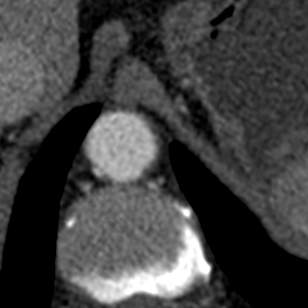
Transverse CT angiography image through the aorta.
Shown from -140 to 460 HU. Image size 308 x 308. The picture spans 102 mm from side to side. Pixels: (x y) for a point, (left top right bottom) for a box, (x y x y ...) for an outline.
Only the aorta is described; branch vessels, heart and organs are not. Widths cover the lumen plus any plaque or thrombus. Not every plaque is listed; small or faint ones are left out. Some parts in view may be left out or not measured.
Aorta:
Aorta outline (109 114 141 116 158 131 162 153 147 178 115 180 92 169 88 137 94 125): single lumen, without aneurysm or stenosis, 25 x 22 mm. Lumen: about 260 HU. Non-calcified wall material: (150 168), on the left posterior side, about 40 HU.
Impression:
No aneurysm, dissection or stenosis here. Non-calcified plaque or thrombus.